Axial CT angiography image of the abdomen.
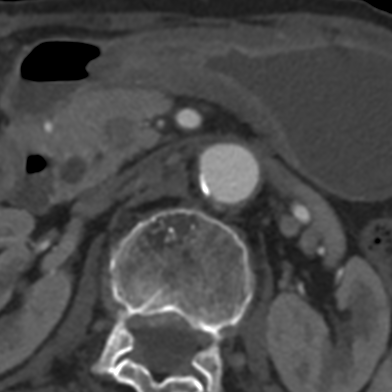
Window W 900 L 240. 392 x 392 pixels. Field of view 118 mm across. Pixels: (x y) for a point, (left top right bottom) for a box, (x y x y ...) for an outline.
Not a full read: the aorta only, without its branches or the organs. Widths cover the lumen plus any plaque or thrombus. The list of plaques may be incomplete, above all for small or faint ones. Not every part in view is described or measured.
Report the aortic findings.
[{"segment": "abdominal aorta", "location": "(199 145 256 200)", "finding": "not aneurysmal, dissected or narrowed", "size": "18 x 17 mm", "wall calcification": "(205 189), on the right posterior side"}]